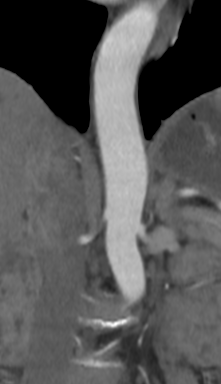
Coronal CT angiography reformat of the abdominal aorta.
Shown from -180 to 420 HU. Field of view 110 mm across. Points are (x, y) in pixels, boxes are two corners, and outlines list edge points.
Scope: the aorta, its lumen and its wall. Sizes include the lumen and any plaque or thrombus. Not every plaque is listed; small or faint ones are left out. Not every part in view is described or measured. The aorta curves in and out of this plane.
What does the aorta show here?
Aorta from the descending thoracic part to the abdominal part outline (140, 5) (150, 8) (154, 25) (133, 67) (133, 110) (146, 172) (138, 228) (134, 232) (143, 285) (137, 297) (129, 297) (118, 281) (108, 252) (107, 175) (97, 123) (95, 75) (107, 35) (126, 14): not aneurysmal, dissected or narrowed, greatest width here about 20 mm.